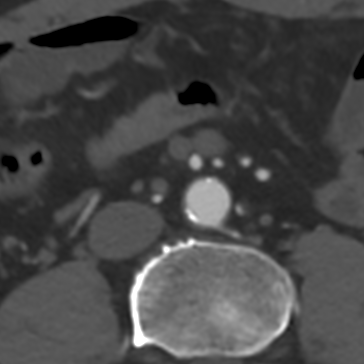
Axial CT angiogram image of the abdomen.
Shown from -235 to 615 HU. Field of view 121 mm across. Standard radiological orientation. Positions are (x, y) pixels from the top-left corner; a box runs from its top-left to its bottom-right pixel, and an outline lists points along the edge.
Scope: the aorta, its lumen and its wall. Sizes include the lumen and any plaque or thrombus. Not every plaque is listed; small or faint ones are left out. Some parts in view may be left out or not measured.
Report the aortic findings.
Abdominal aorta outline (208, 176) (220, 180) (226, 192) (226, 207) (214, 223) (196, 226) (187, 217) (189, 193) (197, 182): not aneurysmal, dissected or narrowed, short axis about 13 mm (oblique cut). Calcified plaque: (192, 217), on the right posterior side.